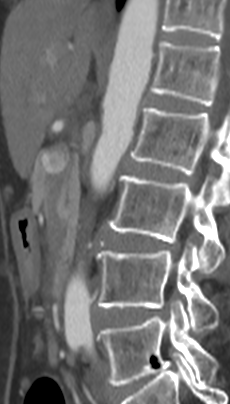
CT angiogram of the abdomen, sagittal view.
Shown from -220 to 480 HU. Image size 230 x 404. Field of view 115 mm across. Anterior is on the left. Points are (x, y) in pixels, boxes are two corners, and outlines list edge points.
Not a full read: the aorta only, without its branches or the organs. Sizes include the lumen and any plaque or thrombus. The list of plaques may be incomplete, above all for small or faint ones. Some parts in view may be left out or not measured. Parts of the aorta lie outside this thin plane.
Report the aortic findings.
Aorta from the descending thoracic part to the abdominal part outline (129, 0) (158, 0) (158, 19) (152, 42) (151, 67) (142, 93) (139, 115) (133, 127) (132, 140) (117, 162) (109, 188) (98, 193) (90, 180) (92, 151) (96, 147) (101, 132) (101, 101) (108, 82) (108, 71) (112, 62) (117, 31): no aneurysm, dissection or stenosis, up to about 20 mm wide on this picture.
Abdominal aorta (63, 271)-(93, 350): single lumen, without aneurysm or stenosis, up to about 14 mm wide on this picture.